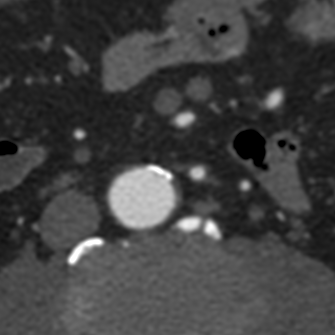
CT angiogram of the abdomen, axial slice.
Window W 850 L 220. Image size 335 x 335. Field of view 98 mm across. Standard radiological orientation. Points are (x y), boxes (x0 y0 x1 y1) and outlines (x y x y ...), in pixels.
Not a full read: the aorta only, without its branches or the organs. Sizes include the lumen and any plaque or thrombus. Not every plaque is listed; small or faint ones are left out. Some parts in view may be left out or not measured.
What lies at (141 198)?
Contrast-filled lumen of the abdominal aorta.
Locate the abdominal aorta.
(112 164 177 227).
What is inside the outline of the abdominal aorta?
Contrast-filled lumen: about 430 HU. Calcified plaque: (158 170), along the left anterior wall.
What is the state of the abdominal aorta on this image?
No aneurysm, dissection or stenosis.
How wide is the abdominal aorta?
Measuring 21 by 17 mm.